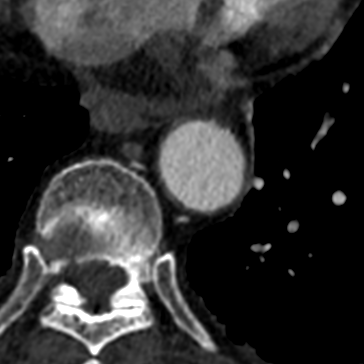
Axial CT angiogram image of the chest.
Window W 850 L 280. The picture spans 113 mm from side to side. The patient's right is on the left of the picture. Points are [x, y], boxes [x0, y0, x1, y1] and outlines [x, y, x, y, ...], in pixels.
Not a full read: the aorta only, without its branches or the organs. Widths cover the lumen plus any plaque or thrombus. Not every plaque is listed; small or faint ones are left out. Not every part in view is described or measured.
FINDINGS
Descending aorta [161, 122, 244, 210]: single lumen, without aneurysm or stenosis, 28 x 26 mm. Lumen: near 390 HU.
IMPRESSION
No aneurysm, dissection or stenosis here.